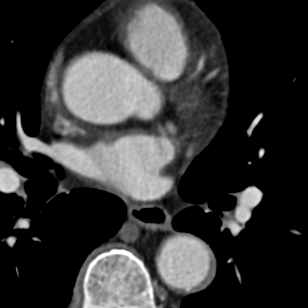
Transverse CT angiography image through the chest.
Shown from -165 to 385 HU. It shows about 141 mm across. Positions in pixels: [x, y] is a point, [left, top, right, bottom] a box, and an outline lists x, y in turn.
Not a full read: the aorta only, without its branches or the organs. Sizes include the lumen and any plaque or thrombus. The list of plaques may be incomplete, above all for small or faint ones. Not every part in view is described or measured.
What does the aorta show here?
Ascending aorta: [64, 54, 159, 122]
- finding: single lumen, without aneurysm or stenosis
- size: short axis about 30 mm (oblique cut)
- lumen: about 230 HU
Descending thoracic aorta: [158, 236, 212, 291]
- finding: single lumen, without aneurysm or stenosis
- size: 26 x 24 mm